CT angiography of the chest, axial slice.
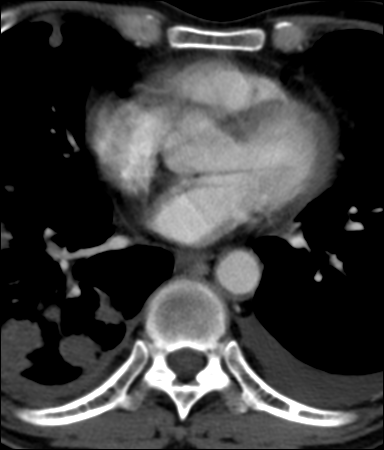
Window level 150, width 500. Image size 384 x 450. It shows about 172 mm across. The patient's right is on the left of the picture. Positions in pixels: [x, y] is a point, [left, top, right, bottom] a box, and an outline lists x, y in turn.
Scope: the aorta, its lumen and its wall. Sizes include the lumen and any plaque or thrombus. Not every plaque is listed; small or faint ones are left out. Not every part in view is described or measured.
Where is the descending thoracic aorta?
Outline [233, 252, 245, 252, 257, 266, 257, 279, 249, 290, 232, 291, 218, 277, 219, 264].
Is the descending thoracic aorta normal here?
No aneurysm, dissection or stenosis.
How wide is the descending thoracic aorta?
About 18 mm across.
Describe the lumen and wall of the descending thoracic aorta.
Patent lumen: about 220 HU.